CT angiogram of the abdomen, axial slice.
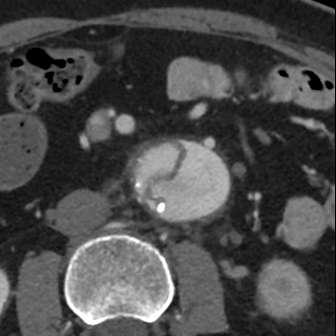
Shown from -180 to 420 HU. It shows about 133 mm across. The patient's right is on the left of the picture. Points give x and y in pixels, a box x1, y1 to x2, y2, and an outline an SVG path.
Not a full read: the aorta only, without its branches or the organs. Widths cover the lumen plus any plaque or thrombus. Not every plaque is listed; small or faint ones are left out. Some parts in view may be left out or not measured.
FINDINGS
Abdominal aorta outline M180 143L199 144L215 153L227 170L228 191L218 208L197 218H162L136 195L133 175L142 154L152 148H174Z: dissected, with a true and a false lumen, measuring 38 by 30 mm. True lumen: (x=146, y=162), on the right side, near 200 HU. False lumen: (x=199, y=187), along the left wall, near 210 HU. Wall calcification: (x=161, y=207), on the right posterior side.
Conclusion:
Dissection of the abdominal aorta. Aortic wall calcification.